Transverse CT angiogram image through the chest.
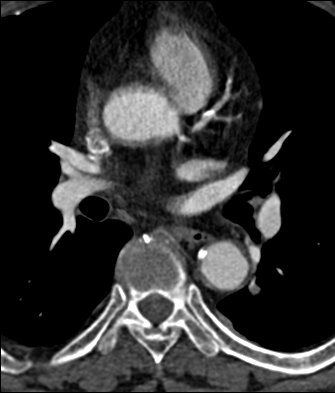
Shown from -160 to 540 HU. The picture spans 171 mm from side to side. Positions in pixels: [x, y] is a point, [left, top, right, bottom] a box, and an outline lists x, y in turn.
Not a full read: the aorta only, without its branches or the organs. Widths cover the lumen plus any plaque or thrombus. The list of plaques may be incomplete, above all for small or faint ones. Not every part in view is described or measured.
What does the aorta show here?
Ascending aorta: outline [136, 88, 147, 88, 161, 93, 177, 110, 178, 132, 176, 134, 154, 135, 137, 140, 116, 137, 109, 130, 103, 119, 103, 111, 111, 96, 121, 90]
- finding: single lumen, without aneurysm or stenosis
- size: short axis about 27 mm (oblique cut)
Descending aorta: outline [217, 240, 235, 241, 248, 254, 247, 278, 231, 290, 214, 289, 200, 275, 198, 252]
- finding: no aneurysm, dissection or stenosis
- size: 27 x 26 mm
- patent lumen: [225, 267]
- non-calcified wall material: [245, 254], on the left anterior side, about 30 HU
- calcified plaque: [202, 253], along the right anterior wall